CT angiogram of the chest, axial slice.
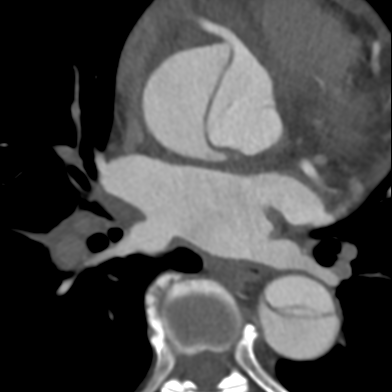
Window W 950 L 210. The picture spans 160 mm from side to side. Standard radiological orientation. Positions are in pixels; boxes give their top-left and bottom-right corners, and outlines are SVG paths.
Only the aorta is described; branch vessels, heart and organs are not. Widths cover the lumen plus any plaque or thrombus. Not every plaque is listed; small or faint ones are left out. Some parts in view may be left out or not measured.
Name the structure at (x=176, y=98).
False lumen of the proximal ascending aorta.
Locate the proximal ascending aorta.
x1=144 y1=45 x2=281 y2=159.
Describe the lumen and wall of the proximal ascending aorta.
True lumen: outline M236 47H245L268 75L273 108L281 123L279 136L267 148L253 154L213 144L206 129L211 105L225 71L233 62Z, on the left side. False lumen: outline M213 45L230 47L227 62L212 86V93L207 96L205 110L202 111V139L212 155L190 156L166 146L149 128L144 115V90L151 76L170 57L192 48Z, on the right side, near 380 HU.
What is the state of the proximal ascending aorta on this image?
Dissection.
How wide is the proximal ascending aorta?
Measuring 56 by 47 mm.
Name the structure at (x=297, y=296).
True lumen of the descending aorta.
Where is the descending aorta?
x1=261 y1=275 x2=337 y2=358.
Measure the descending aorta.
35 x 31 mm.
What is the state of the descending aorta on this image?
Dissected, with a true and a false lumen.
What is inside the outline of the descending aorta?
True lumen: (x=297, y=296), along the anterior wall, near 400 HU. False lumen: outline M262 305L282 316L335 315L337 330L324 351L310 358H292L276 350L267 341L261 322Z, along the posterior wall, about 360 HU.
The ascending aorta is involved: Stanford type A.